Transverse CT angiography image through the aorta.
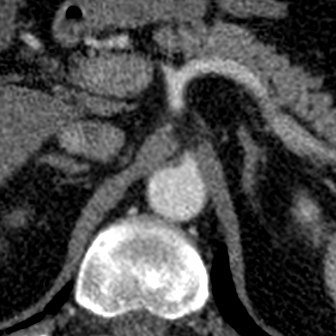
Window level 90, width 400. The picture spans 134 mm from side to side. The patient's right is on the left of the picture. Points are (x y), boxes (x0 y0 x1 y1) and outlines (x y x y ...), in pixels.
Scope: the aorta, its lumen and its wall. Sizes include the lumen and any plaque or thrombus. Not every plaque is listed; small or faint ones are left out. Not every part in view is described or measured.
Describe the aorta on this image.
Aorta (147 162 208 223): not aneurysmal, dissected or narrowed, 25 x 24 mm. Patent lumen: near 190 HU.